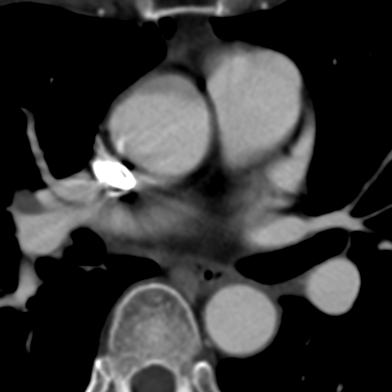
Axial CT angiogram image of the chest.
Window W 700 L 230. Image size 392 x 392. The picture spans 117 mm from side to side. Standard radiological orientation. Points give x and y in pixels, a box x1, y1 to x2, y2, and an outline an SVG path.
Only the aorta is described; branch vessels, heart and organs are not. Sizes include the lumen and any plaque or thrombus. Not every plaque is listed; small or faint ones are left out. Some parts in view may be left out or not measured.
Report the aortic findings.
Ascending aorta x1=111 y1=91 x2=208 y2=173: single lumen, without aneurysm or stenosis, short axis about 24 mm (oblique cut). Patent lumen: near 330 HU.
Descending thoracic aorta x1=207 y1=286 x2=273 y2=350: single lumen, without aneurysm or stenosis, about 20 mm across. Patent lumen: near 330 HU.